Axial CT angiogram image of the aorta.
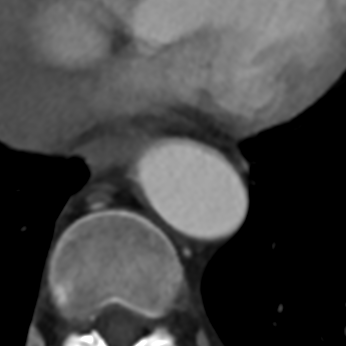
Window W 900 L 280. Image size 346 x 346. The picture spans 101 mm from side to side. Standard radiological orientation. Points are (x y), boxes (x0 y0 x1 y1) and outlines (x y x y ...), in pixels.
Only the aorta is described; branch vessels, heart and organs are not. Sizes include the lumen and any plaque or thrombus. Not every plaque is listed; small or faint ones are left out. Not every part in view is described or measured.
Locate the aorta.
Outline (162 141 190 141 213 150 239 176 245 192 245 211 231 232 191 236 173 227 150 204 138 180 138 163 153 145).
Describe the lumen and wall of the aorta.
Patent lumen: near 410 HU.
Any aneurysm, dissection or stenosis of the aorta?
Not aneurysmal, dissected or narrowed.
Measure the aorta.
Short axis about 25 mm (oblique cut).